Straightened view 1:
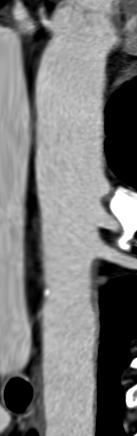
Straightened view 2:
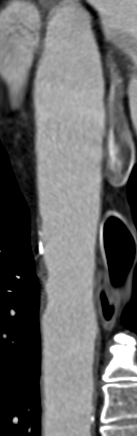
Straightened (curved planar) CT angiogram reformats of the aorta in two planes at right angles.
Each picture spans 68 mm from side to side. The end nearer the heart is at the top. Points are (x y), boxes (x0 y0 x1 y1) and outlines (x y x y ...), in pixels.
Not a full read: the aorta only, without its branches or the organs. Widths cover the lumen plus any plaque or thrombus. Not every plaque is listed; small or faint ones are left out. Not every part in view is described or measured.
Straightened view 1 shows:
Aorta from the ascending part to the descending thoracic part outline (67 0 72 0 90 46 104 60 100 146 102 173 109 186 99 201 98 245 89 261 97 299 95 306 90 305 98 319 92 347 92 435 42 434 47 281 37 187 36 88 43 54 53 37 50 22): not aneurysmal, dissected or narrowed, up to about 33 mm wide on this picture. Non-calcified wall material: (93 300).
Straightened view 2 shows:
Aorta from the ascending part to the descending thoracic part outline (65 0 73 0 86 13 103 81 104 127 100 144 99 211 92 275 97 333 97 361 92 378 92 435 44 435 41 302 46 286 37 255 40 197 34 92 52 10 61 7): single lumen, without aneurysm or stenosis, up to about 34 mm wide on this picture. Non-calcified wall material: (43 271); (44 302). Calcified plaque: (41 250); (92 418).
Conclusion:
No aneurysm, dissection or stenosis here. Atherosclerosis, with calcified plaque and non-calcified plaque or thrombus.